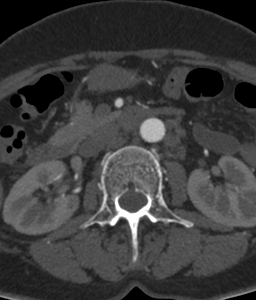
CT angiography of the abdomen, axial slice.
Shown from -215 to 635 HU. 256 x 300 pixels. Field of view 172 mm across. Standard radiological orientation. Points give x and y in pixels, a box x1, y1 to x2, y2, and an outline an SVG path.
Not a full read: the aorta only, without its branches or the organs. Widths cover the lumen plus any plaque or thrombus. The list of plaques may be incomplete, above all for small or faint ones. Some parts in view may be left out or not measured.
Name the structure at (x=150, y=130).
Contrast-filled lumen of the abdominal aorta.
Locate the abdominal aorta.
Outline M151 118L158 119L164 127V134L156 141L146 140L140 132L141 125L147 119Z.
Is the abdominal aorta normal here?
Not aneurysmal, dissected or narrowed.
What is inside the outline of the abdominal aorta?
Contrast-filled lumen: near 390 HU.
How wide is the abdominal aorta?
Diameter about 16 mm.